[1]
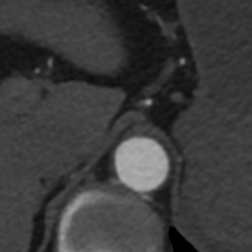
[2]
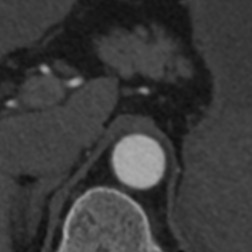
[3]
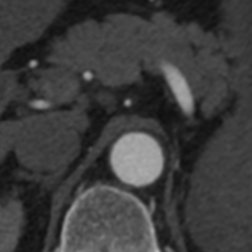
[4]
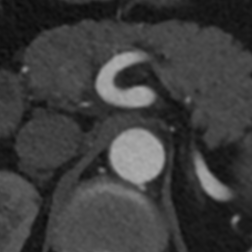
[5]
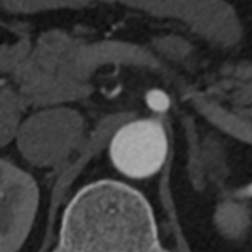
Consecutive axial CT angiography images running from head to feet.
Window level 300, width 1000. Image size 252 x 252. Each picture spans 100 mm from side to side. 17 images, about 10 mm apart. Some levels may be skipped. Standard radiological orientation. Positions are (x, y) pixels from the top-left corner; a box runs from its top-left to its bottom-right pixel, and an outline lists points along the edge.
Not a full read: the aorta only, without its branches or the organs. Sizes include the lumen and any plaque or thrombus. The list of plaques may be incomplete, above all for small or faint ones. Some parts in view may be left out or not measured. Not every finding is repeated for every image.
Image 2. Aorta (113, 134)-(163, 187): no aneurysm, dissection or stenosis, diameter about 21 mm.
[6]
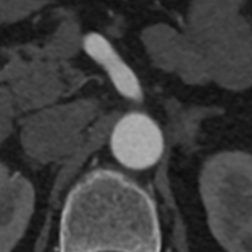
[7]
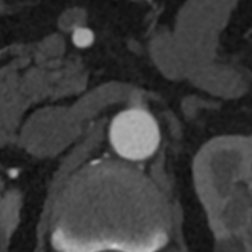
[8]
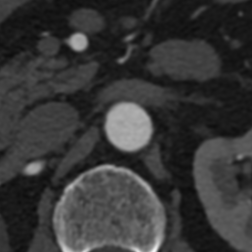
Image 8. Abdominal aorta (105, 102)-(151, 150): not aneurysmal, dissected or narrowed, about 19 mm across.
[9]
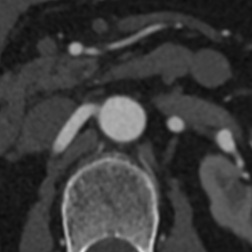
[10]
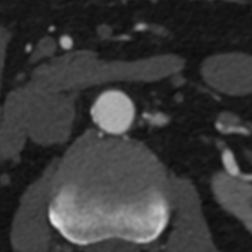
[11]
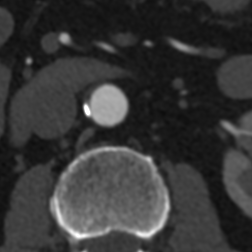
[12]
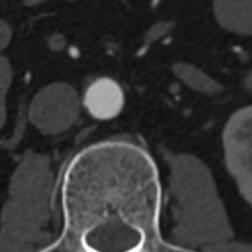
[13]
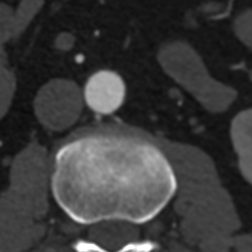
Image 13. Abdominal aorta (85, 70)-(124, 113): single lumen, without aneurysm or stenosis, diameter about 17 mm.
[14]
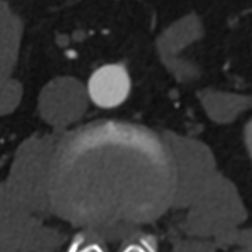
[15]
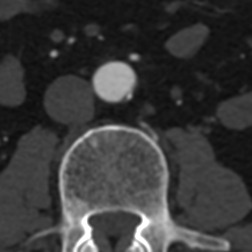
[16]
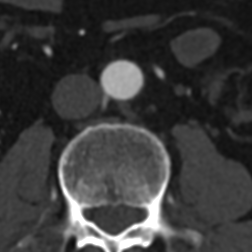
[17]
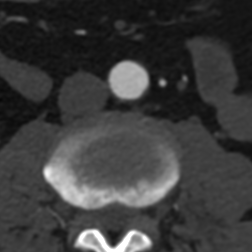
Image 14. Abdominal aorta (88, 65)-(129, 106): no aneurysm, dissection or stenosis, 18 x 16 mm.
Summary:
No aneurysm, dissection or stenosis on these images. Atherosclerosis, with aortic wall calcification.